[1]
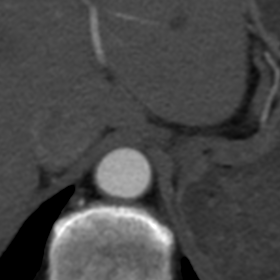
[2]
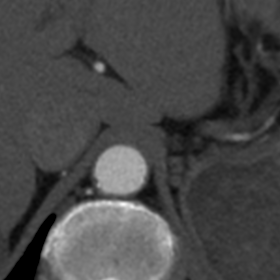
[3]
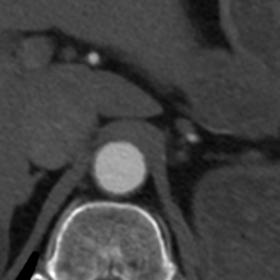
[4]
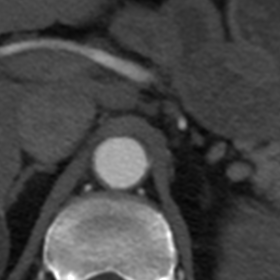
Axial CT angiogram series of the aorta from top to bottom.
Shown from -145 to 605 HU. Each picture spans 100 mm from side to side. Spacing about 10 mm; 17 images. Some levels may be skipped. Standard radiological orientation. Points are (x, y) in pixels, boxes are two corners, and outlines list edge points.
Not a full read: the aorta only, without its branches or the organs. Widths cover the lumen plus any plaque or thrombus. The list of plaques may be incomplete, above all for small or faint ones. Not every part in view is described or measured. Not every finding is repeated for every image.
Image 1. Aorta (98, 148)-(149, 196): not aneurysmal, dissected or narrowed, measuring 19 by 18 mm.
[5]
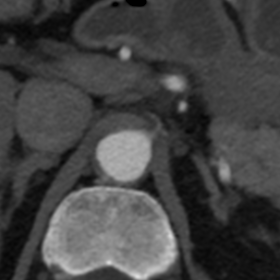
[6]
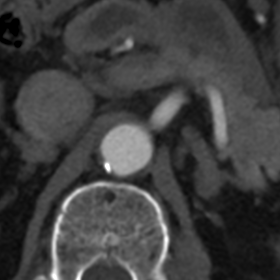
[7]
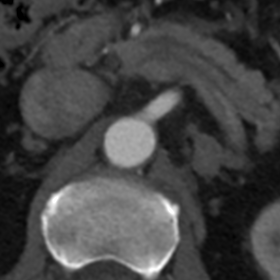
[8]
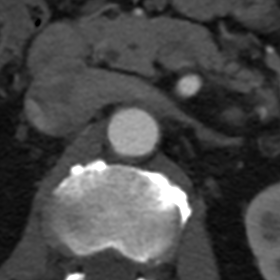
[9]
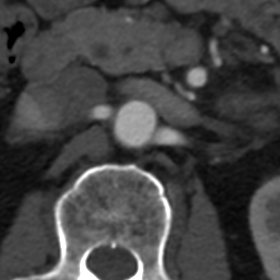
Image 7. Abdominal aorta (105, 118)-(155, 166): not aneurysmal, dissected or narrowed, measuring 19 by 17 mm.
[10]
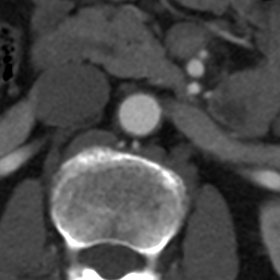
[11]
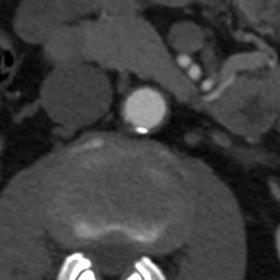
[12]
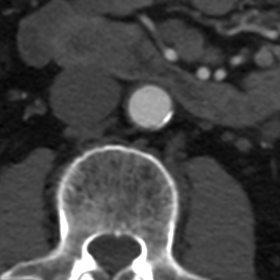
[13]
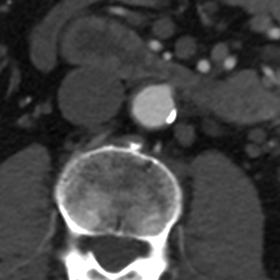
Image 13. Abdominal aorta (133, 85)-(176, 125): single lumen, without aneurysm or stenosis, 16 x 15 mm. Calcified plaque: (171, 118), on the left posterior side.
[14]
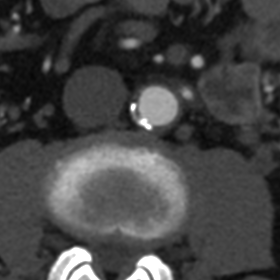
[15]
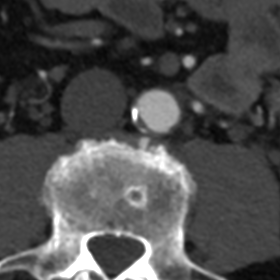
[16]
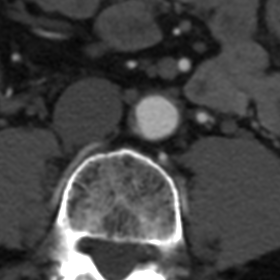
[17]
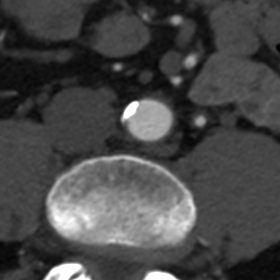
Image 17. Abdominal aorta (124, 100)-(172, 140): not aneurysmal, dissected or narrowed, 18 x 15 mm. Calcified plaque: (130, 110), along the right anterior wall.
Impression:
No aneurysm, dissection or stenosis on these images. Atherosclerosis, with calcified and non-calcified wall material.